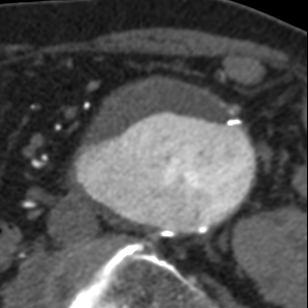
CT angiogram of the abdomen, axial slice.
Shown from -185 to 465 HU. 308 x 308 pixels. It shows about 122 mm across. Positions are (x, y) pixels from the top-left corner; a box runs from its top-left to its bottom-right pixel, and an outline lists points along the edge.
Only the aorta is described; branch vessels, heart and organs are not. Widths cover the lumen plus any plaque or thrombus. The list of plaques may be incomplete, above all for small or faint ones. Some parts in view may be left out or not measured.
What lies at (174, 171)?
Patent lumen of the abdominal aorta.
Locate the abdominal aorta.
(78, 77)-(253, 236).
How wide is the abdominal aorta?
About 66 mm across.
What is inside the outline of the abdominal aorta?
Patent lumen: outline (163, 112) (219, 126) (238, 124) (239, 134) (253, 150) (253, 177) (243, 199) (219, 221) (196, 223) (195, 231) (170, 230) (122, 216) (95, 199) (78, 180) (79, 160) (93, 146) (118, 138) (142, 119), about 270 HU. Non-calcified plaque or thrombus: outline (157, 77) (194, 82) (214, 92) (229, 106) (224, 111) (229, 114) (232, 110) (236, 115) (227, 116) (224, 125) (219, 125) (202, 118) (163, 111) (142, 118) (118, 137) (93, 145) (80, 156) (79, 142) (83, 129) (98, 104) (114, 90) (130, 82), on the anterior side; outline (97, 201) (139, 224) (158, 226) (159, 235) (143, 235) (117, 225) (98, 209) (95, 204), on the right posterior side. Calcified plaque: (166, 233), on the posterior side; (202, 229), on the left posterior side; (231, 122), on the left anterior side.
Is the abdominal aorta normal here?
Aneurysmal.